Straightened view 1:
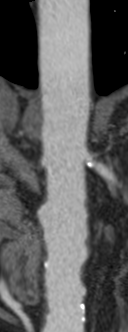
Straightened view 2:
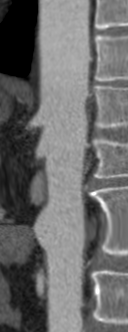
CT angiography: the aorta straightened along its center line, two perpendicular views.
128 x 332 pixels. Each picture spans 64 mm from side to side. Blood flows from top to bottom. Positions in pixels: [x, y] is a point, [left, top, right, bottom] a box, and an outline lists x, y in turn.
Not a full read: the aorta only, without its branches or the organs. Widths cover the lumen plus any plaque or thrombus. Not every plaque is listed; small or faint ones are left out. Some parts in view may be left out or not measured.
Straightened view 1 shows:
Aorta from the diaphragm to the abdominal part: [39, 0, 89, 331]
- finding: not aneurysmal, dissected or narrowed
- size: up to about 24 mm wide on this picture
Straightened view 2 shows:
Aorta from the diaphragm to the abdominal part: [35, 0, 91, 331]
- finding: no aneurysm, dissection or stenosis
- size: greatest width here about 24 mm
Conclusion:
No aneurysm, dissection or stenosis here.